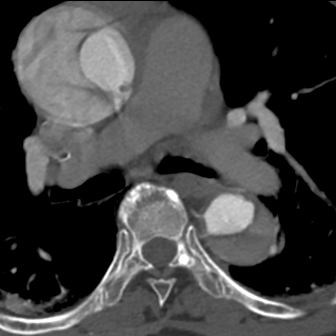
Transverse CT angiogram image through the chest.
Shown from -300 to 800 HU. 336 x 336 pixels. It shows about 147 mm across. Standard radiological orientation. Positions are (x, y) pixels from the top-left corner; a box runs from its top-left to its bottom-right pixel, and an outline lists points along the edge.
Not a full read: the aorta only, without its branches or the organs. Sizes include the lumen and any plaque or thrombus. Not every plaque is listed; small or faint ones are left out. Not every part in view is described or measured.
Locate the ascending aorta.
(15, 6)-(134, 128).
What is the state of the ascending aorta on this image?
Dissection, with two lumens.
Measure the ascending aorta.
About 52 mm across.
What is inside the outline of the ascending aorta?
True lumen: (105, 61), on the left side, near 440 HU. False lumen: (46, 63), on the right side, near 310 HU.
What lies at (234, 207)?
True lumen of the descending aorta.
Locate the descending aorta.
(202, 194)-(277, 265).
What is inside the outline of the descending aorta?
True lumen: outline (221, 194) (240, 194) (250, 200) (254, 205) (252, 223) (241, 231) (207, 235) (202, 214), along the right anterior wall, about 540 HU. False lumen: outline (257, 202) (264, 206) (275, 220) (275, 245) (270, 253) (257, 263) (232, 263) (219, 254) (213, 245) (212, 236) (229, 235) (248, 228) (253, 223), along the left posterior wall, near 130 HU.
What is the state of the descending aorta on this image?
Dissection, with two lumens.
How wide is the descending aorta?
Measuring 35 by 28 mm.
Stanford type A dissection, since it involves the ascending aorta.